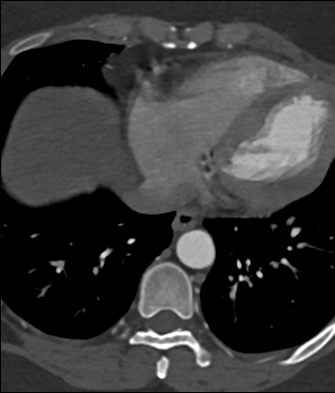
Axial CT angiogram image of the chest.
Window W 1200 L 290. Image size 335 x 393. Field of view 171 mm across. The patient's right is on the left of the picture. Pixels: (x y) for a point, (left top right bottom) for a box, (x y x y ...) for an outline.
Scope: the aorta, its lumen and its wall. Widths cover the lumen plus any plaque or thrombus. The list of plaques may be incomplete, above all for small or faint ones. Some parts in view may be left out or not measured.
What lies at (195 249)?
Patent lumen of the descending aorta.
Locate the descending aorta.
(178 232 213 266).
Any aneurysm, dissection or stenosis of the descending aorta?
Normal.
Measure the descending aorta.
About 19 mm across.
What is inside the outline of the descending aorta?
Patent lumen: near 500 HU.